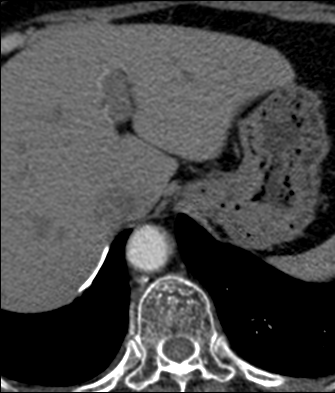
Transverse CT angiography image through the aorta.
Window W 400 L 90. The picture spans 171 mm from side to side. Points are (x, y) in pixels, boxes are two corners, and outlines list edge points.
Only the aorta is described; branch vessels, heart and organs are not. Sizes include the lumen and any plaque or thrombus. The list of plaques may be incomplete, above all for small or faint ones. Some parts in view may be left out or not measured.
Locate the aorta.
(123, 221)-(178, 277).
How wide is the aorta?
Diameter about 29 mm.
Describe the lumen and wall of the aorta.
Lumen: outline (146, 225) (155, 229) (163, 237) (165, 259) (157, 268) (145, 270) (135, 265) (128, 258) (127, 253) (132, 237), about 180 HU. Non-calcified plaque or thrombus: (126, 245), on the right anterior side; (171, 248), on the left side.
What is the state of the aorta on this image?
Single lumen, without aneurysm or stenosis.